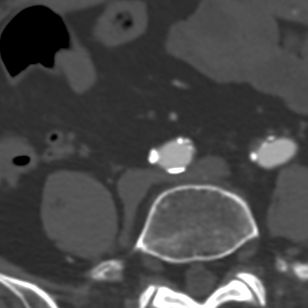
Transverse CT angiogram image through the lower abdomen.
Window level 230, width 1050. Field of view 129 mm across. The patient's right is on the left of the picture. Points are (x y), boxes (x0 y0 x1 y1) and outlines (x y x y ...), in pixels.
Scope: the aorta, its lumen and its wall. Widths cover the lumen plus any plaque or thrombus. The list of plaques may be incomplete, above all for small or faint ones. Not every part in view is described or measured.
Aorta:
Right iliac artery (175 158): no dissection or stenosis seen.
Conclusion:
No dissection or stenosis here. Atherosclerosis, with aortic wall calcification.